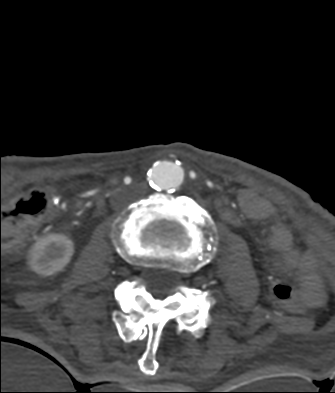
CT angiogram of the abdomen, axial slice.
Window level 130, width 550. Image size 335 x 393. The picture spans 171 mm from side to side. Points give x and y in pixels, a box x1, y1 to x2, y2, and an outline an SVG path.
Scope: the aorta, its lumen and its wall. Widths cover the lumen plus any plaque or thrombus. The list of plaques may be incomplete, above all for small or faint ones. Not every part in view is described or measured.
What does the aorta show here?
[{"segment": "abdominal aorta", "location": "x1=147 y1=161 x2=182 y2=192", "finding": "no aneurysm, dissection or stenosis", "size": "measuring 19 by 16 mm", "contrast-filled lumen": "(x=167, y=175)", "calcified plaque": "(x=149, y=173), on the right side; (x=152, y=184), on the right posterior side; (x=156, y=164), on the right anterior side; (x=171, y=191), on the left posterior side; (x=177, y=162), along the left anterior wall"}]